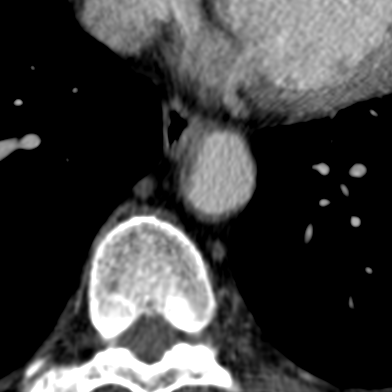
CT angiography of the chest, axial slice.
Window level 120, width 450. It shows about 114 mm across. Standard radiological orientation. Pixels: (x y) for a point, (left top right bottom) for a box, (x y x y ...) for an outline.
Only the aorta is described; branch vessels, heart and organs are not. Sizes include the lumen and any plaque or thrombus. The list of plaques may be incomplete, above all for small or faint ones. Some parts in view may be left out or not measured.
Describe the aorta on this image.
Descending aorta outline (216 132 232 135 242 145 253 172 253 186 232 214 222 219 205 219 185 204 181 174 192 149): no aneurysm, dissection or stenosis, measuring 26 by 21 mm. Contrast-filled lumen: outline (216 132 233 136 242 145 246 165 251 167 251 186 248 195 232 207 207 212 194 204 190 192 194 186 192 177 199 167 199 153 204 151 206 137), near 190 HU. Non-calcified plaque or thrombus: outline (199 142 203 143 203 151 198 153 196 172 191 176 189 198 194 208 207 213 233 208 234 212 222 219 205 219 195 214 181 195 181 174), along the right posterior wall, about 70 HU.